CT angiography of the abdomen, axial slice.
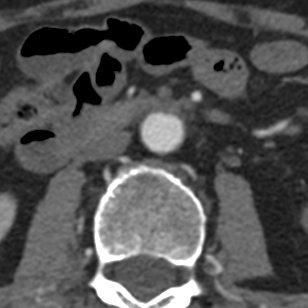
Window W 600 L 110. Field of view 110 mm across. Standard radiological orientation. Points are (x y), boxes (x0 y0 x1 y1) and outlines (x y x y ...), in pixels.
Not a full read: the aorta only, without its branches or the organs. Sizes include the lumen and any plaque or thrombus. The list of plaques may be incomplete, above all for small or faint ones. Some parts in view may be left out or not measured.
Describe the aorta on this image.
Abdominal aorta: outline (151 115 170 115 180 123 180 140 170 150 154 150 143 140 143 123)
- finding: not aneurysmal, dissected or narrowed
- size: 14 x 13 mm
- lumen: about 260 HU